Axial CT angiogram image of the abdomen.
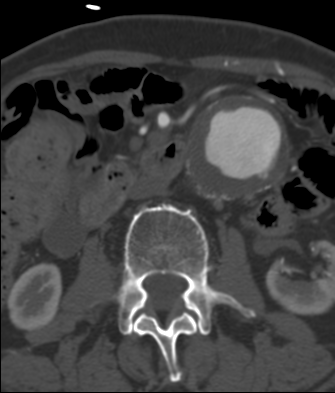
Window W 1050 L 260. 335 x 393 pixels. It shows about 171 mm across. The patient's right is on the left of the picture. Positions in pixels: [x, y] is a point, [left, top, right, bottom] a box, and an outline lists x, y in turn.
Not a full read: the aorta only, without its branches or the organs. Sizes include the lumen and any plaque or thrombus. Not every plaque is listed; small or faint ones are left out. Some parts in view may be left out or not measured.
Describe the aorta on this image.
Abdominal aorta [186, 96, 286, 202]: aneurysm, measuring 56 by 51 mm. Contrast-filled lumen: outline [243, 106, 266, 110, 277, 122, 281, 131, 277, 151, 265, 175, 254, 173, 244, 178, 232, 177, 208, 160, 206, 156, 206, 139, 212, 117, 220, 110, 234, 111], about 370 HU. Non-calcified plaque or thrombus: [210, 177], near 30 HU.